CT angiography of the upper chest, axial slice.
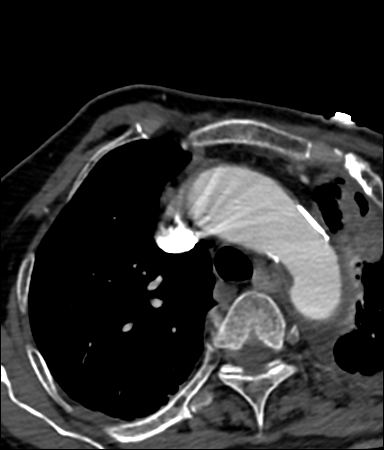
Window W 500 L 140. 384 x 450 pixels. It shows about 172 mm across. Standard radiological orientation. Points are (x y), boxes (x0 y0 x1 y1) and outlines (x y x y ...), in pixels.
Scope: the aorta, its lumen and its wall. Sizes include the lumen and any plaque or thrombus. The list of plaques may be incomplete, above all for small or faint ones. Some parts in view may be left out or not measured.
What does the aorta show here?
Aortic arch: outline (219 165 246 168 284 186 321 226 335 252 341 279 339 304 328 318 306 318 296 308 284 278 267 255 216 234 197 232 197 226 189 213 189 186 201 173 213 170)
- finding: not aneurysmal, dissected or narrowed
- size: seen along its length, about 33 mm in width
- non-calcified plaque or thrombus: (285 273)
- calcified plaque: (276 259); (310 219)